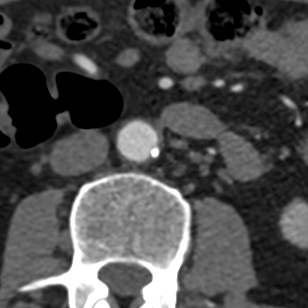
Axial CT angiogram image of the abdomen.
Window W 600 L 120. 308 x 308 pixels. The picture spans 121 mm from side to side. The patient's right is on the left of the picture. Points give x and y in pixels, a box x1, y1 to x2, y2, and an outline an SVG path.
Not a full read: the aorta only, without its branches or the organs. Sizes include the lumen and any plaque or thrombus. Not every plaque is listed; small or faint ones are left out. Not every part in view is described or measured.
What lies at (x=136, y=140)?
Lumen of the abdominal aorta.
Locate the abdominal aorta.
x1=118 y1=123 x2=162 y2=158.
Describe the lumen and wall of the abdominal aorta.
Lumen: outline M129 123H144L155 132V143L150 146L145 158H129L118 146L120 132Z. Calcified plaque: (x=155, y=152), on the left posterior side.
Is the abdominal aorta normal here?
Single lumen, without aneurysm or stenosis.
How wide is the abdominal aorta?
Short axis about 14 mm (oblique cut).